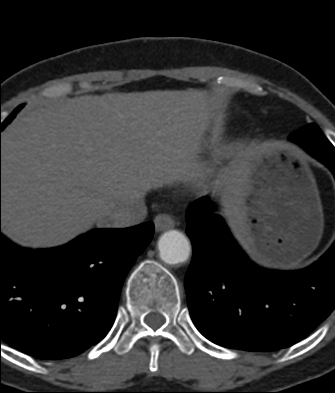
Axial CT angiogram image of the chest.
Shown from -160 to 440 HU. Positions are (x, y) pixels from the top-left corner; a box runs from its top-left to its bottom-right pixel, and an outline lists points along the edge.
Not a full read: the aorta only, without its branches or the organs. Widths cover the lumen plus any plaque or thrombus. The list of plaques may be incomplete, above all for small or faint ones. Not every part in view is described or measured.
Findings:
Descending thoracic aorta (159, 231)-(189, 264): not aneurysmal, dissected or narrowed. Patent lumen: near 250 HU.
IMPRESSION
No aneurysm, dissection or stenosis here.